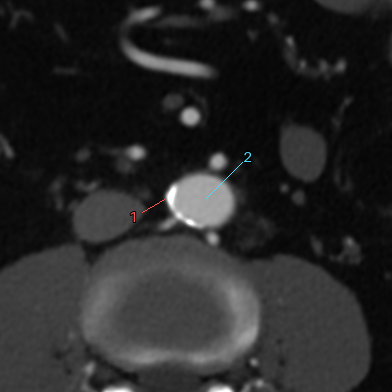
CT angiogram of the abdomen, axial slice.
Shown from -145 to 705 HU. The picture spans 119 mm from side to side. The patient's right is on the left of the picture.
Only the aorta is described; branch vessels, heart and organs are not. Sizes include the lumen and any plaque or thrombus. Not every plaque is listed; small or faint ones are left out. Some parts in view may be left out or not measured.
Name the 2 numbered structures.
1. Calcified plaque in the abdominal aorta.
2. Lumen of the abdominal aorta.
No aneurysm, dissection or stenosis here. Atherosclerosis, with aortic wall calcification.